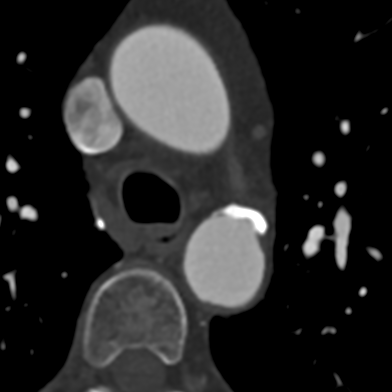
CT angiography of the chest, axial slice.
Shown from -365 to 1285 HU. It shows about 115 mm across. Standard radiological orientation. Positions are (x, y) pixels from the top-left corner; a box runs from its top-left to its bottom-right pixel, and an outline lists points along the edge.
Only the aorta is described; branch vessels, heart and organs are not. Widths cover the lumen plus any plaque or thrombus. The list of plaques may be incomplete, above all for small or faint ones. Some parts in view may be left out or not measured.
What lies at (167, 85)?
Contrast-filled lumen of the ascending aorta.
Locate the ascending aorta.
Outline (144, 25) (180, 27) (211, 55) (229, 98) (229, 131) (214, 152) (189, 154) (162, 145) (139, 131) (116, 106) (109, 87) (111, 53) (130, 32).
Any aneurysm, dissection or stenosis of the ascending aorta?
No aneurysm, dissection or stenosis.
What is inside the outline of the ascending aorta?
Contrast-filled lumen: near 680 HU.
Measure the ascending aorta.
Short axis about 31 mm (oblique cut).
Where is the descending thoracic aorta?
Outline (238, 207) (252, 210) (261, 219) (261, 249) (265, 255) (261, 286) (244, 307) (200, 302) (182, 272) (187, 239) (212, 212) (231, 212).
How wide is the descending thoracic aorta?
About 25 mm wide, cut at a slant.
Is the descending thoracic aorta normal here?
Not aneurysmal, dissected or narrowed.
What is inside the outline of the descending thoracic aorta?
Contrast-filled lumen: about 650 HU. Wall calcification: (261, 224), along the left anterior wall.